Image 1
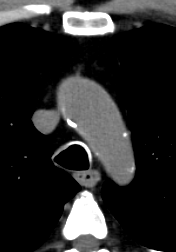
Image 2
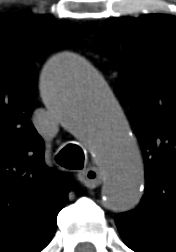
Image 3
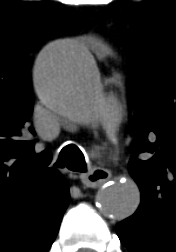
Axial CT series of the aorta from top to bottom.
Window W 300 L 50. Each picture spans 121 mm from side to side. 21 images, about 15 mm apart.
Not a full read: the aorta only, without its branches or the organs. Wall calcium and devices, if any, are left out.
Images 1 to 3: ascending aorta, aortic arch and descending thoracic aorta.
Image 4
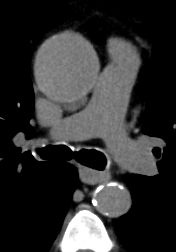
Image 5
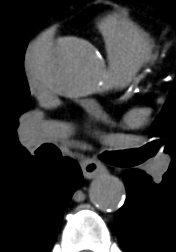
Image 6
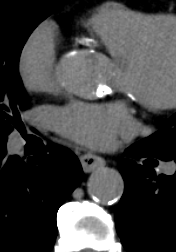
Images 4-6 pass through the ascending aorta and descending thoracic aorta.
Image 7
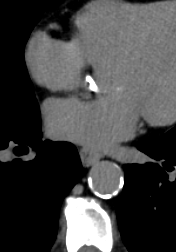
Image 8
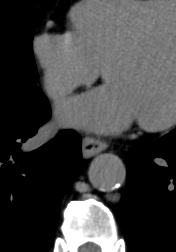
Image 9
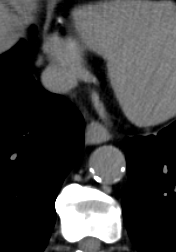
Images 7-9 pass through the proximal ascending aorta and descending thoracic aorta.
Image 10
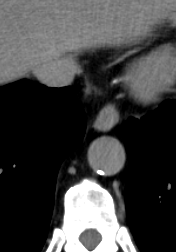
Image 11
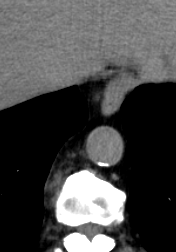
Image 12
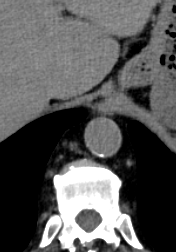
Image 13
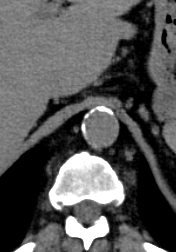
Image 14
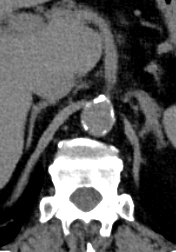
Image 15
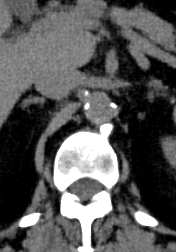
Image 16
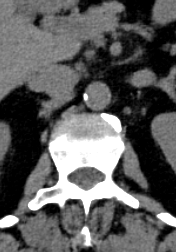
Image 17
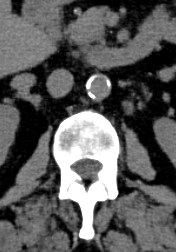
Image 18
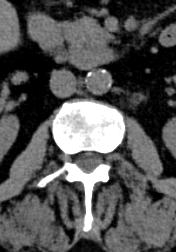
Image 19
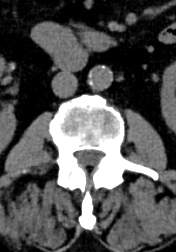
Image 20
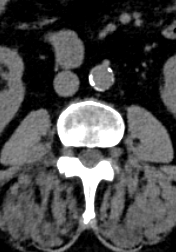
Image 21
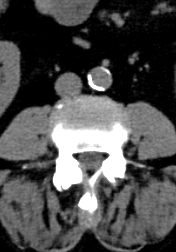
Images 17-21 pass through the abdominal aorta and aortic bifurcation.
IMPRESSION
Non-contrast CT. The aortic blood measures about 50 HU. No aortic aneurysm.